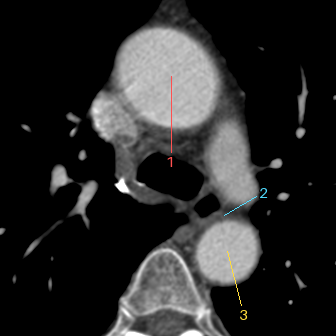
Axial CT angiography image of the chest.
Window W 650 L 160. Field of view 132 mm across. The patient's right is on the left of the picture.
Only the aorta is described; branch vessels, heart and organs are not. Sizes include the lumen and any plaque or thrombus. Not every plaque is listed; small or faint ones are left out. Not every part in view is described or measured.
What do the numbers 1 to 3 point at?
1. Contrast-filled lumen of the ascending aorta.
2. Non-calcified plaque or thrombus in the descending thoracic aorta.
3. Contrast-filled lumen of the descending thoracic aorta.
Mild dilatation of the ascending aorta. Atherosclerosis, with non-calcified plaque or thrombus.